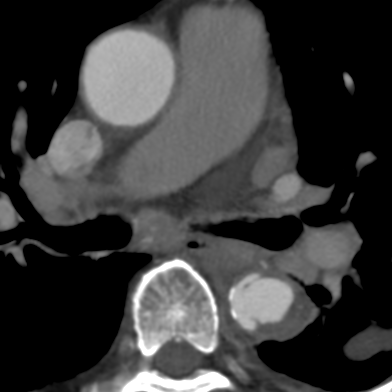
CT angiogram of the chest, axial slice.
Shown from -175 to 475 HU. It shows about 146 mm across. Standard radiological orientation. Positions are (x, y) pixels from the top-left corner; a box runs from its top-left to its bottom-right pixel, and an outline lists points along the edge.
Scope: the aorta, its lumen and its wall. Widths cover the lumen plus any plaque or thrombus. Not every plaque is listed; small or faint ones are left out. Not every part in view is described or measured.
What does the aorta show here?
Ascending aorta (85, 32)-(170, 123): no aneurysm, dissection or stenosis, about 33 mm across. Contrast-filled lumen: near 260 HU.
Descending aorta (225, 272)-(309, 337): non-enhancing thickening of the wall, measuring 32 by 25 mm. Contrast-filled lumen: (266, 299), 50% of the cross-section. Wall thickening: (267, 275), on the anterior side; outline (281, 277) (293, 281) (304, 290) (309, 299) (307, 318) (286, 337) (254, 337) (247, 334) (246, 330) (253, 329) (257, 321) (280, 319) (290, 305) (292, 290) (280, 280), on the left posterior side. Calcified plaque: (234, 314), on the right side.